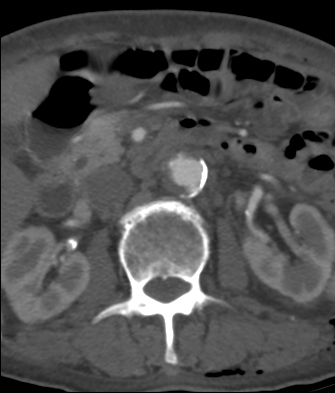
Transverse CT angiogram image through the abdomen.
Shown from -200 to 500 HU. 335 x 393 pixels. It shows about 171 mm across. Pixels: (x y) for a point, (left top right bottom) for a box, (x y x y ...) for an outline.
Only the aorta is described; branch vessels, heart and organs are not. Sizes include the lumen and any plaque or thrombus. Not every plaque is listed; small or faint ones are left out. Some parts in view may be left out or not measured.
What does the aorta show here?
Abdominal aorta (164 151 207 197): non-enhancing thickening of the wall, diameter about 23 mm. Patent lumen: (186 172), taking 45% of the vessel's area. Wall thickening: outline (166 164 172 170 173 180 178 185 188 187 189 190 186 193 182 190 179 193 173 192 165 185 164 169), along the right posterior wall; outline (180 151 193 151 197 154 197 159 184 158 179 154), on the anterior side. Wall calcification: (205 171), on the left side.